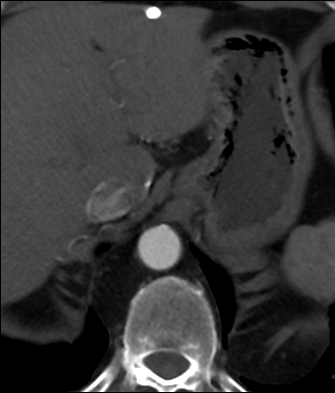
Transverse CT angiography image through the aorta.
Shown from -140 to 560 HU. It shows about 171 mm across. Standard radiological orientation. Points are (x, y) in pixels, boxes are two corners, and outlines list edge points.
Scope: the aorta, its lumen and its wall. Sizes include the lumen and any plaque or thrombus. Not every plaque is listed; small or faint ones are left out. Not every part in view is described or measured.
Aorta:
Aorta (140, 224)-(178, 268): single lumen, without aneurysm or stenosis, 22 x 20 mm. Lumen: near 310 HU.
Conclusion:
No aneurysm, dissection or stenosis here.